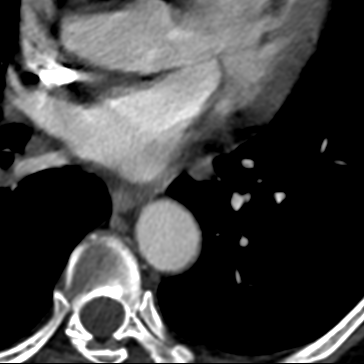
Transverse CT angiography image through the chest.
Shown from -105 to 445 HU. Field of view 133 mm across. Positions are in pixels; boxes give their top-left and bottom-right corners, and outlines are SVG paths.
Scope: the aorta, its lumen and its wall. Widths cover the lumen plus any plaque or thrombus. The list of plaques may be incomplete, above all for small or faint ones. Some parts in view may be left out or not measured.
Aorta:
Descending thoracic aorta x1=137 y1=201 x2=198 y2=271: no aneurysm, dissection or stenosis, 26 x 22 mm. Patent lumen: about 270 HU.
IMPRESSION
No aneurysm, dissection or stenosis here.